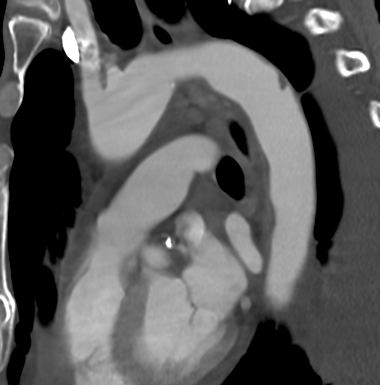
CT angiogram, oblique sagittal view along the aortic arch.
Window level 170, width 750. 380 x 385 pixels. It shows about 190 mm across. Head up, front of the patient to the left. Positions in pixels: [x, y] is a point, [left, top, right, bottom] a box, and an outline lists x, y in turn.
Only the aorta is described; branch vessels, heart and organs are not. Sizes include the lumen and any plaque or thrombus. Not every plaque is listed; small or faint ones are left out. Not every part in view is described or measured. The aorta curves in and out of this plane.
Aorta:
Aorta from the ascending part to the descending thoracic part outline [207, 41, 238, 44, 275, 66, 291, 84, 310, 134, 316, 205, 305, 256, 309, 265, 281, 318, 265, 318, 261, 307, 275, 215, 265, 185, 267, 162, 249, 116, 235, 100, 204, 78, 189, 76, 178, 82, 156, 125, 130, 155, 104, 158, 90, 137, 83, 96, 108, 66]: borderline calibre in the ascending part; not dissected or narrowed, up to about 37 mm wide on this picture. Non-calcified plaque or thrombus: outline [264, 290, 271, 302, 277, 306, 284, 302, 288, 304, 288, 309, 283, 312, 285, 316, 272, 320, 265, 318, 265, 312, 261, 307, 261, 292]; [283, 82]; outline [305, 260, 309, 265, 304, 269, 297, 287, 293, 290, 294, 281].
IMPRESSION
Borderline calibre of the ascending aorta. Atherosclerosis, with non-calcified plaque or thrombus.